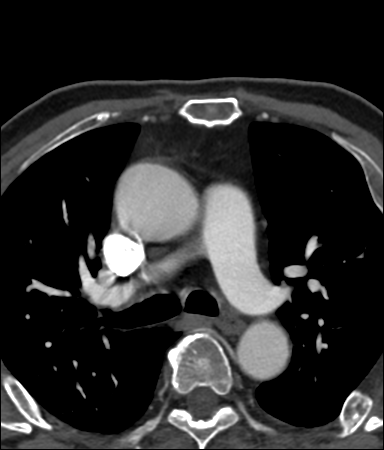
Axial CT angiogram image of the chest.
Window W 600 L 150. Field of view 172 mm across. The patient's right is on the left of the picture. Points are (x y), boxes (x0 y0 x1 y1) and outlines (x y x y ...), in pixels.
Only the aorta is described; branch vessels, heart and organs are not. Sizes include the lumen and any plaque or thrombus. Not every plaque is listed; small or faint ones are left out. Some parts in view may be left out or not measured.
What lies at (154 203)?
Patent lumen of the ascending aorta.
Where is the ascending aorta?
Outline (136 164 161 165 178 173 189 184 197 198 197 212 195 221 183 233 168 239 141 240 117 221 116 192 120 177).
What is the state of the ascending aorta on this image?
Borderline in width, below aneurysm size; no dissection or stenosis.
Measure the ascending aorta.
Diameter about 36 mm.
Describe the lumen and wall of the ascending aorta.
Patent lumen: near 250 HU.
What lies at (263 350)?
Patent lumen of the descending aorta.
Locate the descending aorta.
Outline (258 321 275 324 287 339 288 356 285 364 268 378 254 377 246 372 237 360 237 347 243 333).
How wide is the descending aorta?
About 23 mm wide, cut at a slant.
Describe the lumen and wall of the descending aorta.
Patent lumen: about 240 HU.
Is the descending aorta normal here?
Not aneurysmal, dissected or narrowed.